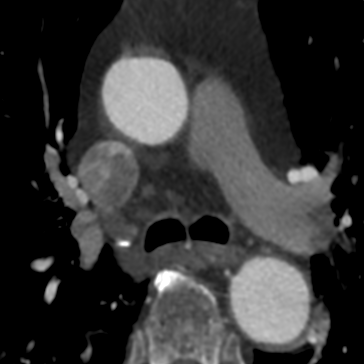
CT angiogram of the chest, axial slice.
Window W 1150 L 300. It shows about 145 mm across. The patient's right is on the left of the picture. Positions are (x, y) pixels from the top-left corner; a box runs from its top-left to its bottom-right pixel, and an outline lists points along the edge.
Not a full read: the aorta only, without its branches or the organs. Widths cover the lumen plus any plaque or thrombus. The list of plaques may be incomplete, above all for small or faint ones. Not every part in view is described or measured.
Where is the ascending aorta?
Outline (123, 59) (157, 59) (168, 63) (175, 70) (183, 86) (187, 108) (176, 131) (166, 139) (158, 142) (140, 141) (126, 134) (110, 118) (104, 100) (105, 80) (110, 70).
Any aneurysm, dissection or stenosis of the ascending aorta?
Not aneurysmal, dissected or narrowed.
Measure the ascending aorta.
Short axis about 32 mm (oblique cut).
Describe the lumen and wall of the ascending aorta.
Patent lumen: about 550 HU.
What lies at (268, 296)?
Patent lumen of the descending thoracic aorta.
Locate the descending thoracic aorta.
Outline (255, 259) (274, 259) (289, 266) (301, 276) (306, 286) (306, 318) (299, 332) (290, 339) (282, 342) (260, 340) (248, 334) (238, 322) (233, 310) (231, 286) (233, 279).
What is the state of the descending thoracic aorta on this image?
Mildly dilated; no dissection or stenosis.
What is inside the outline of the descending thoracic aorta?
Patent lumen: near 520 HU.
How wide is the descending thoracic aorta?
Measuring 34 by 30 mm.